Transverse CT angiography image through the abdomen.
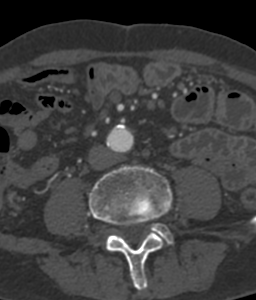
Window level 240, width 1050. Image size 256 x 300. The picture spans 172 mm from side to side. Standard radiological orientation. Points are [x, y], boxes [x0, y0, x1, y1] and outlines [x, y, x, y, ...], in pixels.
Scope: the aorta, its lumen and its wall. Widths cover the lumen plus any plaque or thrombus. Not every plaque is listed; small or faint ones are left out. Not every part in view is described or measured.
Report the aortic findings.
Abdominal aorta outline [116, 125, 123, 125, 126, 127, 132, 136, 130, 146, 124, 151, 115, 150, 105, 145, 105, 141, 112, 132, 112, 128]: not aneurysmal, dissected or narrowed, 19 x 17 mm. Patent lumen: outline [118, 129, 124, 130, 132, 136, 130, 146, 124, 151, 115, 150, 108, 143, 109, 135, 113, 130]. Wall calcification: [121, 126], along the anterior wall.